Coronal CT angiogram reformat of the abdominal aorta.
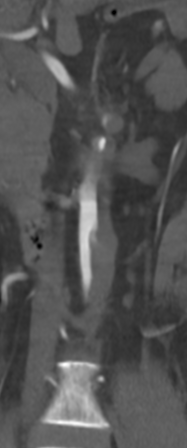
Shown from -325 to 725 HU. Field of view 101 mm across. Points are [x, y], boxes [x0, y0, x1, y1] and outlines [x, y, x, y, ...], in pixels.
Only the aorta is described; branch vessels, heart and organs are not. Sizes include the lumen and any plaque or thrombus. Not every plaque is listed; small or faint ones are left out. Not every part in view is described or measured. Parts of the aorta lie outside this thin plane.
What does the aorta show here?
Abdominal aorta: [78, 171, 117, 304]
- finding: dissection, with two lumens
- size: greatest width here about 20 mm
- true lumen: outline [85, 184, 93, 189, 96, 199, 96, 229, 91, 232, 92, 237, 88, 242, 90, 244, 90, 273, 86, 283, 83, 282, 81, 255, 79, 253, 79, 216, 81, 214, 79, 212, 81, 210, 79, 198, 82, 186]
- false lumen: [101, 267], about 60 HU